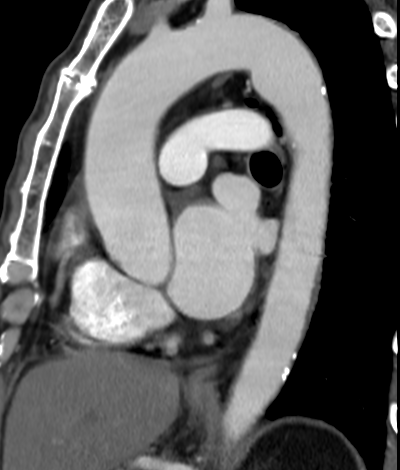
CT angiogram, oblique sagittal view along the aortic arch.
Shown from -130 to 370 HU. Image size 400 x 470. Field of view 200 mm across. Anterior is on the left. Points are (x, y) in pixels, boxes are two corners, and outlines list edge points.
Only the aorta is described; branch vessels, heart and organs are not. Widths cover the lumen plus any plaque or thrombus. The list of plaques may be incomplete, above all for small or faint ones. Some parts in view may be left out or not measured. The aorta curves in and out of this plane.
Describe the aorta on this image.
Aorta from the ascending part to the descending thoracic part: (79, 10)-(331, 438)
- finding: borderline calibre in the ascending part; not dissected or narrowed
- size: greatest width here about 35 mm
- non-calcified wall material: (256, 335); (293, 157); (315, 287)
- calcified plaque: (287, 371); (294, 355); (323, 90)